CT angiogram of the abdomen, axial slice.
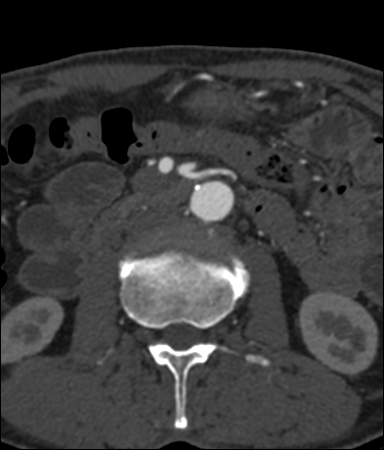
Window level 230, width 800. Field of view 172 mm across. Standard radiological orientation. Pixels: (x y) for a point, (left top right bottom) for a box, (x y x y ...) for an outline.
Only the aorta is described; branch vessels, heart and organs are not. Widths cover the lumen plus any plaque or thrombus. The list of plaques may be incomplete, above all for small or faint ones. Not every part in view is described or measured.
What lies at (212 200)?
Contrast-filled lumen of the abdominal aorta.
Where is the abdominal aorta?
(192 183 231 218).
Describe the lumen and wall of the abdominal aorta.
Contrast-filled lumen: about 410 HU. Calcified plaque: (196 187), on the right anterior side.
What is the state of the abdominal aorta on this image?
No aneurysm, dissection or stenosis.
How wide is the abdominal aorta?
Diameter about 17 mm.